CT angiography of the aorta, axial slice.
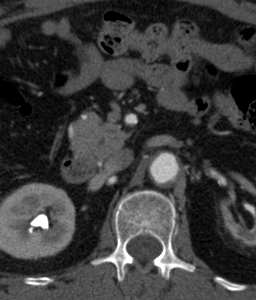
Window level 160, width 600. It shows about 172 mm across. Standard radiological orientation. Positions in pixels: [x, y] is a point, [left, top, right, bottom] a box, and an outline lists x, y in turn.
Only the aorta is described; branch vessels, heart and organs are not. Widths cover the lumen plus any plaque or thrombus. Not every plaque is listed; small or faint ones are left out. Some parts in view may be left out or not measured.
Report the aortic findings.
Aorta [149, 152, 181, 185]: not aneurysmal, dissected or narrowed, measuring 23 by 22 mm. Contrast-filled lumen: [164, 168], near 300 HU. Non-calcified wall material: outline [176, 156, 181, 163, 181, 174, 179, 178, 170, 185, 160, 185, 160, 183, 170, 180, 176, 175, 178, 170, 178, 164, 175, 159], on the left posterior side, near 80 HU.